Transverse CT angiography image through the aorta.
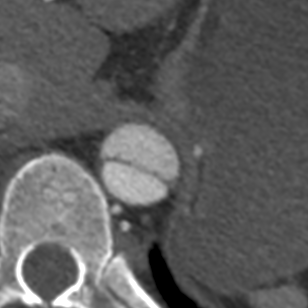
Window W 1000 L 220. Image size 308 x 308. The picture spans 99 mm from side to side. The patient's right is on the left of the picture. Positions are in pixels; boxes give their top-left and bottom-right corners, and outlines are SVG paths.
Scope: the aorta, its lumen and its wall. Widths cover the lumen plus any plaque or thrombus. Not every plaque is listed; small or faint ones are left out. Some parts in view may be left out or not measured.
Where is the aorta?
Outline M125 124L149 126L161 134L176 153L178 175L168 182L159 200L131 204L115 196L104 181L102 147L106 138Z.
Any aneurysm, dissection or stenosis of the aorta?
Dissection, with two lumens.
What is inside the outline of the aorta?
True lumen: outline M105 161L162 180L165 194L146 204H131L115 196L104 181Z, on the posterior side. False lumen: outline M125 124L149 126L172 145L178 162V174L173 179H158L155 171L148 175L132 169L129 160L119 164L115 156L102 155L106 138Z, on the anterior side, near 360 HU.
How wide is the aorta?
Diameter about 25 mm.